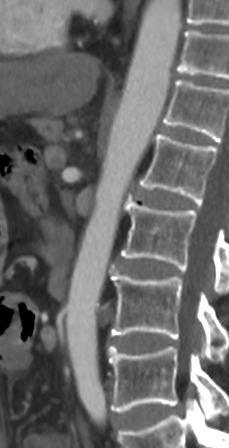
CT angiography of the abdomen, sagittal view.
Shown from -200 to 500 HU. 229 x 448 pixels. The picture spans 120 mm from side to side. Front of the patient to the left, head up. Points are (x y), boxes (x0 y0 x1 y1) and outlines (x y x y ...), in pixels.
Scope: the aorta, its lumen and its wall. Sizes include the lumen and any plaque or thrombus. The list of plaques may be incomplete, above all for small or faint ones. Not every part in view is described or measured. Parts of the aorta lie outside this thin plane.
Aorta:
Aorta from the descending thoracic part to the abdominal part outline (155 0 176 0 179 26 156 123 122 190 98 289 97 300 101 307 93 311 95 375 102 390 103 403 84 403 67 338 66 309 86 230 98 207 98 191 107 166 105 161 113 125 125 97 146 13): not aneurysmal, dissected or narrowed, up to about 20 mm wide on this picture.
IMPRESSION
No aneurysm, dissection or stenosis here.